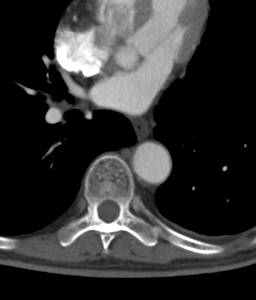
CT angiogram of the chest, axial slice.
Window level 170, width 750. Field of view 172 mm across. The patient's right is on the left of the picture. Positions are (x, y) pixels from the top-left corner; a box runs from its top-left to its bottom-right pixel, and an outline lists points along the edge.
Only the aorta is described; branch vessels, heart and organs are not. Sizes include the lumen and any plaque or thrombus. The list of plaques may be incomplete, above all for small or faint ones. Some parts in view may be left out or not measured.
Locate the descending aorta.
Outline (145, 141) (151, 141) (158, 144) (166, 152) (169, 159) (168, 174) (158, 184) (144, 184) (136, 177) (131, 166) (131, 152) (138, 144).
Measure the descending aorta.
About 28 mm across.
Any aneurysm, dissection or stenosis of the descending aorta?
Single lumen, without aneurysm or stenosis.
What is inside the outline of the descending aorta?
Lumen: near 300 HU.